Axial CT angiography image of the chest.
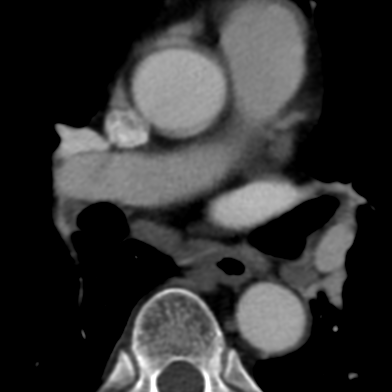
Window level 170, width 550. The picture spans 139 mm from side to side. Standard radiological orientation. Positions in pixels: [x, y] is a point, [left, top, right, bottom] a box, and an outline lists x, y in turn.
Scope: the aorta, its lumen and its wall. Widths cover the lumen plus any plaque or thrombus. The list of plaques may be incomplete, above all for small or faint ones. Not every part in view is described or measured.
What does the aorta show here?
Ascending aorta: outline [167, 49, 197, 53, 211, 61, 222, 76, 224, 92, 220, 105, 199, 128, 161, 126, 148, 119, 136, 101, 134, 80, 142, 65, 155, 53]
- finding: no aneurysm, dissection or stenosis
- size: about 30 mm across
- contrast-filled lumen: about 240 HU
Descending thoracic aorta: outline [260, 284, 271, 284, 306, 302, 311, 313, 311, 329, 302, 344, 290, 350, 265, 350, 244, 334, 240, 328, 240, 304, 244, 296]
- finding: no aneurysm, dissection or stenosis
- size: 27 x 23 mm
- non-calcified wall material: [307, 324], on the left side, near 40 HU